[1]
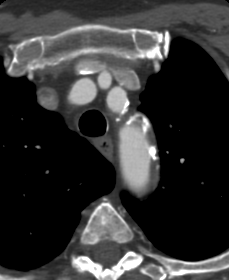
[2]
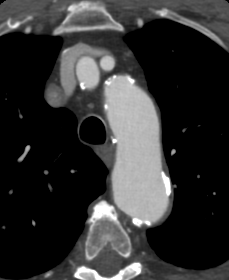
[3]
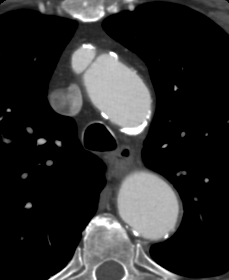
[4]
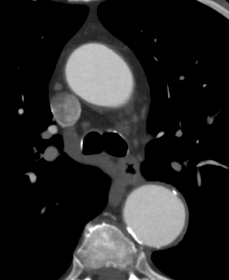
Consecutive axial CT images running from head to feet.
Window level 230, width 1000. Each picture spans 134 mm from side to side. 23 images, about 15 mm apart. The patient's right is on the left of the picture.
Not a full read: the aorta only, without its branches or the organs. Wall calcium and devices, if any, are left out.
Images 1 to 4: ascending aorta, aortic arch and descending thoracic aorta.
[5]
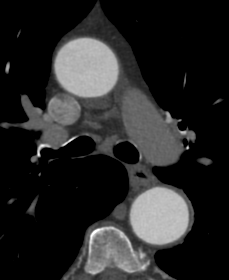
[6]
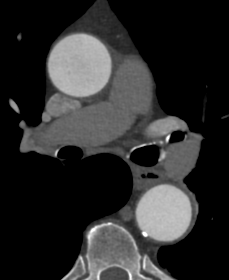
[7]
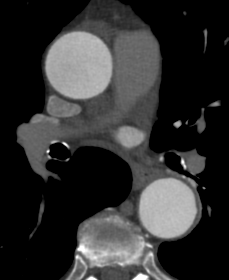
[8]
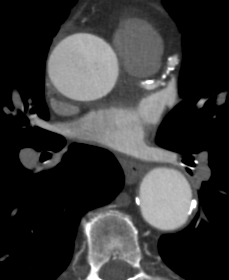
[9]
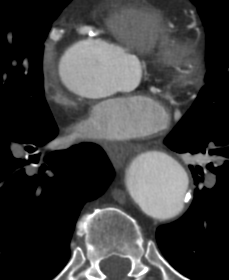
Images 5 to 9: ascending aorta and descending thoracic aorta.
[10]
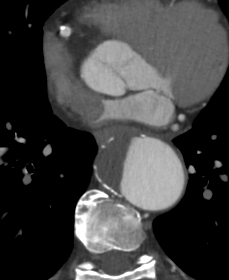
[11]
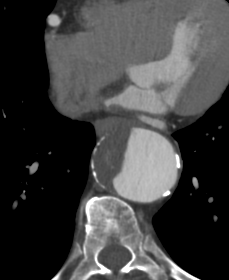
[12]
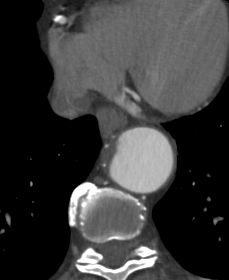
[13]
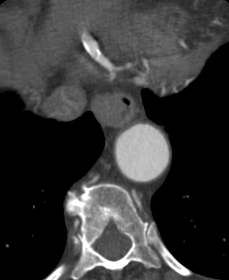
Images 10-13 pass through the proximal ascending aorta and descending thoracic aorta.
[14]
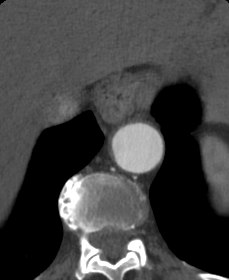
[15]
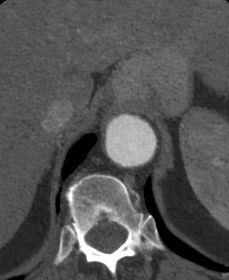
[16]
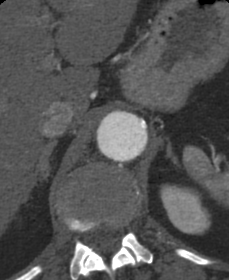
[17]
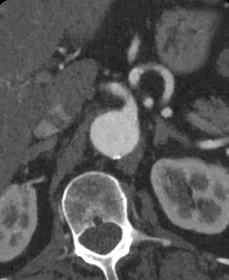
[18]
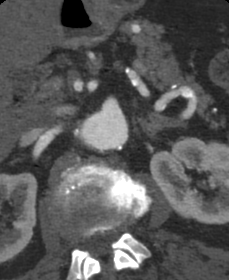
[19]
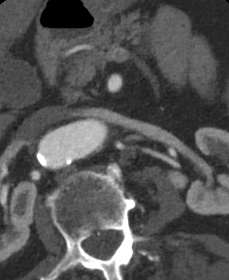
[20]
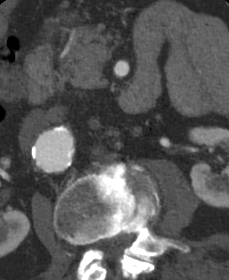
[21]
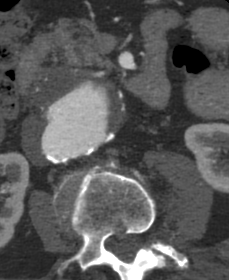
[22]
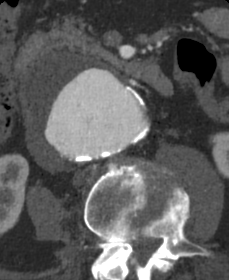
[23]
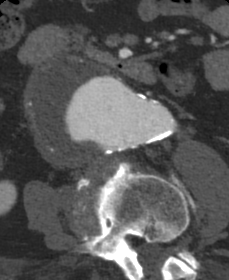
Images 19 to 23: abdominal aorta.
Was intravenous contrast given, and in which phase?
This is an arterial-phase CT angiogram.
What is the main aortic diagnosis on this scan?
Diagnosis for the scan as a whole: aortic aneurysm.